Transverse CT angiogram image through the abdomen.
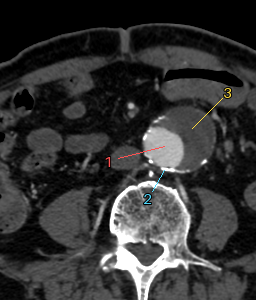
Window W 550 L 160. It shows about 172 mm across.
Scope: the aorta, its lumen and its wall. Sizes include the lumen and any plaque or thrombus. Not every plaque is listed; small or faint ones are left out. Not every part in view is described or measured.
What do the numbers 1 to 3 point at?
1. Lumen of the abdominal aorta.
2. Calcified plaque in the abdominal aorta.
3. Non-calcified plaque or thrombus in the abdominal aorta.
Aneurysm of the abdominal aorta. Calcified and non-calcified wall material.